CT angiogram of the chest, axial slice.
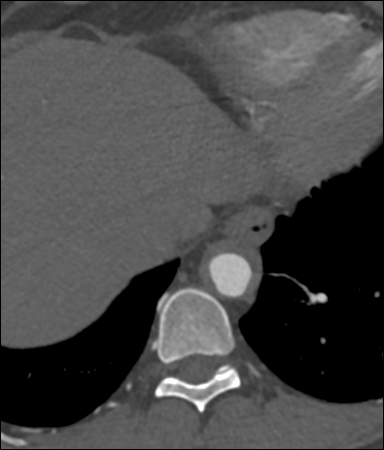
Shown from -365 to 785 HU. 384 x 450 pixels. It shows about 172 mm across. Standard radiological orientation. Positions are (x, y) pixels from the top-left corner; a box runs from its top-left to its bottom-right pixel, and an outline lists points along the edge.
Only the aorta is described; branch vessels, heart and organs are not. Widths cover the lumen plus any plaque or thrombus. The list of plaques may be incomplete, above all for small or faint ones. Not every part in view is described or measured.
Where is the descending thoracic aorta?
Outline (223, 239) (236, 239) (246, 243) (255, 252) (260, 263) (260, 275) (255, 286) (247, 294) (236, 299) (216, 296) (204, 285) (200, 275) (200, 262) (204, 252) (213, 243).
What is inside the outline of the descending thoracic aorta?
Patent lumen: (230, 273), 50% of the cross-section. Wall thickening: (236, 247), nearly circumferential.
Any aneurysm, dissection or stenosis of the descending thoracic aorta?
Non-enhancing wall thickening beside the lumen.
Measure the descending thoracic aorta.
Measuring 27 by 27 mm.